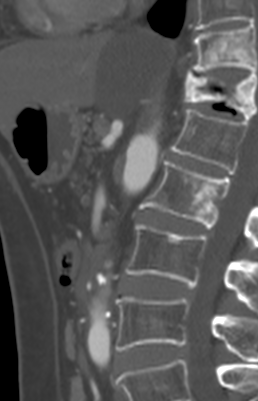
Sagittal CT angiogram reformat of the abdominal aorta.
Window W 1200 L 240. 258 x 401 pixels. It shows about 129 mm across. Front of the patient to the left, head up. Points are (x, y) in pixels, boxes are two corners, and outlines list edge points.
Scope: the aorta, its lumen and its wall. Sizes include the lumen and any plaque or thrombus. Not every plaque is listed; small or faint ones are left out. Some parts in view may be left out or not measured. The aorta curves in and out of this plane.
Aorta:
Abdominal aorta outline (149, 130) (157, 131) (155, 138) (158, 153) (155, 171) (151, 173) (149, 181) (142, 189) (138, 192) (129, 192) (123, 184) (127, 147) (135, 135) (143, 135): no aneurysm, dissection or stenosis, up to about 16 mm wide on this picture.
Abdominal aorta outline (100, 286) (110, 287) (108, 293) (112, 295) (110, 321) (106, 323) (110, 337) (108, 359) (91, 358) (87, 344) (88, 332) (92, 323) (88, 294): single lumen, without aneurysm or stenosis, up to about 12 mm wide on this picture. Lumen: outline (97, 302) (102, 304) (106, 310) (104, 315) (107, 317) (106, 325) (110, 337) (108, 359) (93, 359) (88, 351) (87, 339) (92, 323) (91, 311). Calcified plaque: (107, 314).
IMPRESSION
No aneurysm, dissection or stenosis here. Atherosclerosis, with aortic wall calcification.